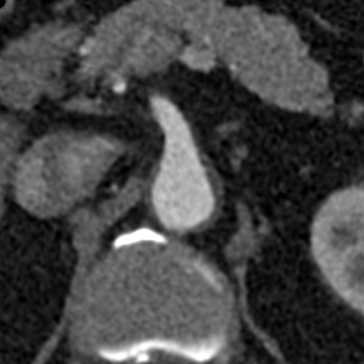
Transverse CT angiography image through the abdomen.
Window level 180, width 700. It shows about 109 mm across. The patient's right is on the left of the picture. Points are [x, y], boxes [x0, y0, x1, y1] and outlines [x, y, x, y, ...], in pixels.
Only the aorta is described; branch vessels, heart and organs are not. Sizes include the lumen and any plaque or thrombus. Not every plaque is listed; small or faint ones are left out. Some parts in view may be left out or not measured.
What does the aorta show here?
[{"segment": "abdominal aorta", "location": "outline [170, 152, 195, 159, 204, 168, 211, 189, 211, 211, 190, 228, 168, 228, 154, 205, 156, 177]", "finding": "no aneurysm, dissection or stenosis", "size": "about 18 mm wide, cut at a slant"}]